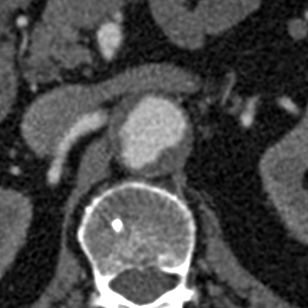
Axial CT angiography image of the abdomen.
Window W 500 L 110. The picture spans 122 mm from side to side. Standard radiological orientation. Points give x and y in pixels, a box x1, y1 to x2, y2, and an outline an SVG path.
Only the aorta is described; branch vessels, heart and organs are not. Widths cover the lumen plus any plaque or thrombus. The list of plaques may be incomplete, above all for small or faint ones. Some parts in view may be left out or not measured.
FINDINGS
Abdominal aorta outline M139 90H156L172 97L182 107L189 123V139L182 155L172 165L156 172H139L127 167L114 155L107 140L108 118L114 107L124 97Z: aneurysm, measuring 33 by 33 mm. Patent lumen: outline M146 97L168 100L180 111L185 126L173 145L162 148L150 162L132 167L122 155L125 146L120 131L130 113Z, near 200 HU. Non-calcified plaque or thrombus: (x=120, y=116), along the right anterior wall; (x=168, y=156), along the left posterior wall.
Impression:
Aneurysm of the abdominal aorta. Non-calcified plaque or thrombus.